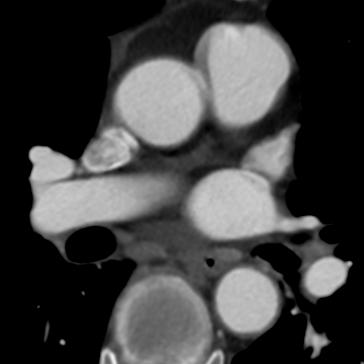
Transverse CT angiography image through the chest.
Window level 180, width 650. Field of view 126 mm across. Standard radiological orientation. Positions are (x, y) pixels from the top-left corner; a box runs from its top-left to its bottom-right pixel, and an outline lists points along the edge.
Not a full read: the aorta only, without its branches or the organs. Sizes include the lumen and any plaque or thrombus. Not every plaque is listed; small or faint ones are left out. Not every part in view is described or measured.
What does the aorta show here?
Proximal ascending aorta: (118, 60)-(198, 143)
- finding: single lumen, without aneurysm or stenosis
- size: measuring 29 by 26 mm
Descending thoracic aorta: (219, 270)-(276, 331)
- finding: no aneurysm, dissection or stenosis
- size: 22 x 20 mm
- contrast-filled lumen: about 330 HU